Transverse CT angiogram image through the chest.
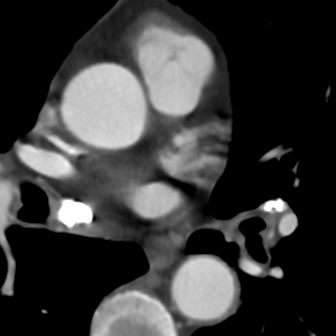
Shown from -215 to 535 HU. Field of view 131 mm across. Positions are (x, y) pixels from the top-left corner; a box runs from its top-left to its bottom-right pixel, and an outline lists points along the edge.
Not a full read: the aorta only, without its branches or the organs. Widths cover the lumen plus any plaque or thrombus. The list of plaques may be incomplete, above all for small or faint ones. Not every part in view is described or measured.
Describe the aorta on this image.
Proximal ascending aorta: outline (97, 65) (125, 68) (144, 92) (142, 131) (127, 146) (103, 148) (87, 143) (63, 119) (66, 89) (80, 73)
- finding: no aneurysm, dissection or stenosis
- size: diameter about 33 mm
Descending aorta: outline (197, 257) (215, 259) (232, 276) (232, 300) (225, 311) (214, 318) (188, 316) (173, 297) (176, 274) (189, 260)
- finding: single lumen, without aneurysm or stenosis
- size: measuring 24 by 24 mm